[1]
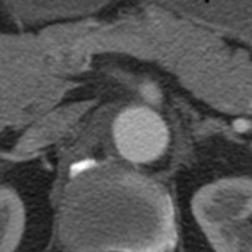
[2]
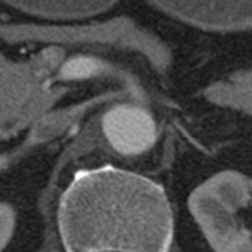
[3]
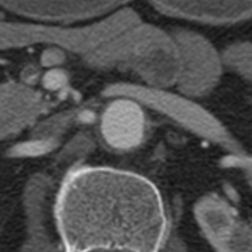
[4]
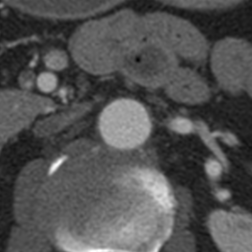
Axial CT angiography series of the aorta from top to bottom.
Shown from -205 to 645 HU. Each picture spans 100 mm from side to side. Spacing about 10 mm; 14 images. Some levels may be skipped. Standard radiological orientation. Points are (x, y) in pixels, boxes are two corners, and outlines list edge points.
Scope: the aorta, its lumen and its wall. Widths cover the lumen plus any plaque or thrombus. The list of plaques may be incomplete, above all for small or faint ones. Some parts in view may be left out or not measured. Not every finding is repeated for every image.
Image 1. Aorta outline (134, 107) (147, 107) (165, 125) (166, 144) (152, 159) (127, 159) (115, 142) (115, 119): no aneurysm, dissection or stenosis, 22 x 21 mm.
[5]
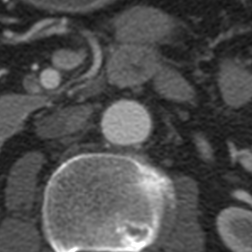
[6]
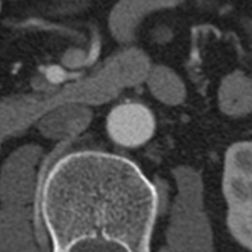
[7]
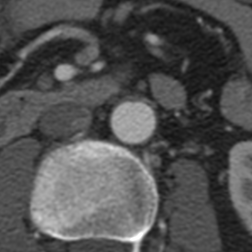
Image 5. Abdominal aorta outline (120, 101) (135, 102) (148, 115) (148, 133) (139, 142) (116, 144) (103, 133) (105, 113): not aneurysmal, dissected or narrowed, measuring 19 by 18 mm.
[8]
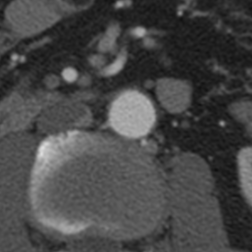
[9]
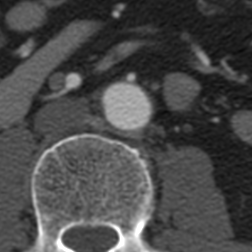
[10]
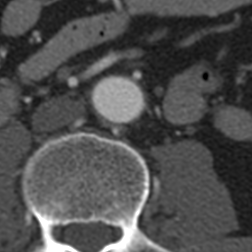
Image 10. Abdominal aorta outline (110, 77) (130, 80) (141, 92) (141, 110) (125, 122) (110, 120) (93, 103) (95, 87): no aneurysm, dissection or stenosis, measuring 20 by 18 mm.
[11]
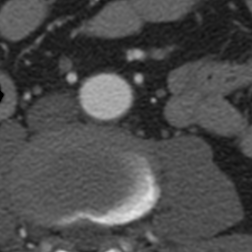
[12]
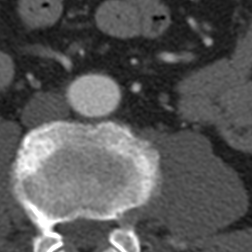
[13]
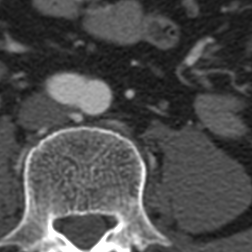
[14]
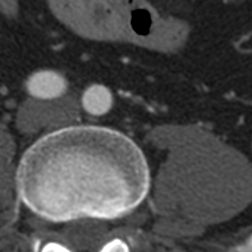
Image 13. Abdominal aorta outline (61, 74) (74, 74) (85, 80) (102, 82) (109, 89) (109, 104) (102, 111) (88, 113) (80, 106) (56, 100) (49, 93) (49, 81): no aneurysm, dissection or stenosis, at or near the bifurcation, short axis about 13 mm.
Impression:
No aneurysm, dissection or stenosis on these images.